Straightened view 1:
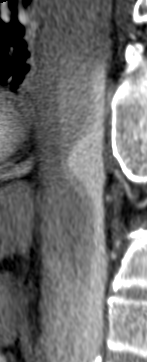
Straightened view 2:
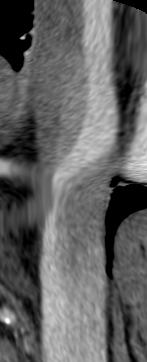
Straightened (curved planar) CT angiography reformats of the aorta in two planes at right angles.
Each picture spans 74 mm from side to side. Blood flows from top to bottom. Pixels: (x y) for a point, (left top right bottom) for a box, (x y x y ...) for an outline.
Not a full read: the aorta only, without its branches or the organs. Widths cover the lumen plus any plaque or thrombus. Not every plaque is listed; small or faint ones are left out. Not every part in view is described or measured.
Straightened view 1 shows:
Descending aorta (33 0 111 361): dissected, with a true and a false lumen, up to about 32 mm wide on this picture. True lumen: outline (101 70 102 337 92 353 94 360 73 361 83 347 83 341 75 339 75 327 80 324 78 314 85 296 81 288 87 284 95 244 93 205 84 202 86 187 67 161 95 119 92 80), near 180 HU. False lumen: (66 34), near 70 HU. Non-calcified wall material: (88 243), near 90 HU. Calcified plaque: (98 357).
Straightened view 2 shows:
Descending aorta (21 0 117 361): dissection, with two lumens, greatest width here about 38 mm. True lumen: (55 330); (97 130). False lumen: (59 77); (84 261). Non-calcified wall material: (81 4); (113 145).
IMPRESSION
Dissection of the descending aorta. Aortic wall calcification.